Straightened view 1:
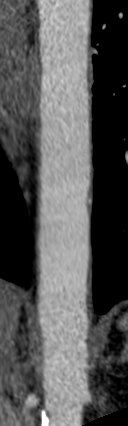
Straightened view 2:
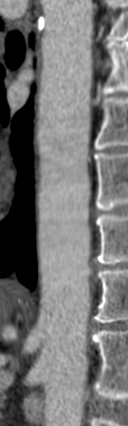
CT angiogram: the aorta straightened along its center line, two perpendicular views.
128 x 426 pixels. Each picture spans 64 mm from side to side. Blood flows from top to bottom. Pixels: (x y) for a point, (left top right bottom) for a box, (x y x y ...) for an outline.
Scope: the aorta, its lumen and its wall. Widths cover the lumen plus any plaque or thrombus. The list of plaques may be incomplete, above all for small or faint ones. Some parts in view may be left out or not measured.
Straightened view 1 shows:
Aorta from the descending thoracic part to the abdominal part outline (37 0 89 0 84 299 88 397 81 406 80 425 41 425 46 404 39 319 43 71 41 26 35 22 40 13): not aneurysmal, dissected or narrowed, greatest width here about 24 mm. Wall calcification: (44 425).
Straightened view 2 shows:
Aorta from the descending thoracic part to the abdominal part outline (36 0 90 0 95 4 90 13 91 80 86 162 89 306 79 425 46 425 44 411 44 354 37 325 43 297 39 233 42 176 38 137 43 65 37 64 41 50 36 27 39 13): no aneurysm, dissection or stenosis, greatest width here about 26 mm. Non-calcified plaque or thrombus: (39 6); (42 34). Wall calcification: (41 22).
Impression:
No aneurysm, dissection or stenosis here. Atherosclerosis, with calcified plaque and non-calcified plaque or thrombus.